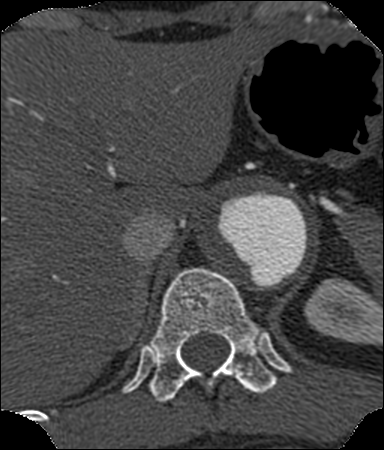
Transverse CT angiography image through the aorta.
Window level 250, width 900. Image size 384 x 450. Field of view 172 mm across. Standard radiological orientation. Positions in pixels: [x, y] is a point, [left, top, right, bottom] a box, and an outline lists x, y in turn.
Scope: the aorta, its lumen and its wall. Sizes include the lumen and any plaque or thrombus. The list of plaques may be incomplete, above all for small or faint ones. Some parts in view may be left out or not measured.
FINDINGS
Aorta outline [239, 183, 264, 183, 272, 186, 290, 200, 302, 216, 305, 230, 302, 257, 290, 273, 272, 284, 258, 284, 234, 278, 215, 263, 204, 243, 203, 222, 207, 209, 221, 192]: aneurysm, diameter about 46 mm. Contrast-filled lumen: outline [257, 195, 263, 198, 281, 197, 290, 200, 303, 220, 305, 240, 301, 241, 304, 245, 302, 257, 293, 270, 288, 269, 272, 284, 258, 284, 257, 280, 253, 279, 252, 266, 245, 257, 239, 256, 236, 248, 219, 227, 223, 209, 230, 201]. Non-calcified plaque or thrombus: outline [239, 183, 264, 183, 281, 192, 281, 195, 257, 194, 233, 198, 217, 212, 220, 213, 218, 227, 222, 235, 234, 247, 237, 255, 251, 266, 251, 277, 248, 281, 234, 278, 222, 270, 207, 251, 203, 238, 204, 216, 210, 204, 225, 189], on the right side.
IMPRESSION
Aneurysm of the aorta. Non-calcified plaque or thrombus.